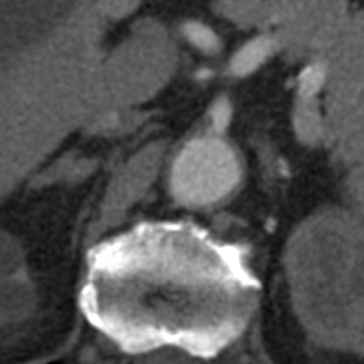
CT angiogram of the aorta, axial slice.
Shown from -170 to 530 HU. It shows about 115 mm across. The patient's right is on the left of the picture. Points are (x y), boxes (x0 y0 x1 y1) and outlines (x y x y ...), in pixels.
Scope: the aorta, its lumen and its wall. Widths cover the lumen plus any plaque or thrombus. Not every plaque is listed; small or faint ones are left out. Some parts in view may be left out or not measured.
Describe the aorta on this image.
Aorta (173 140 236 203): single lumen, without aneurysm or stenosis, measuring 22 by 19 mm.